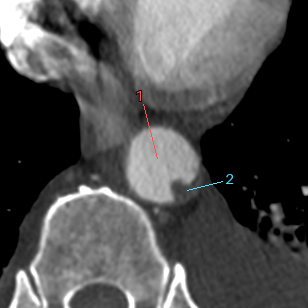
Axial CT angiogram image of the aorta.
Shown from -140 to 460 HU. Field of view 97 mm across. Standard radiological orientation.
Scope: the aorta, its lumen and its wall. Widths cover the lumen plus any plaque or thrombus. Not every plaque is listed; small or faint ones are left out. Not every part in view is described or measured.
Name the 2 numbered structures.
1. Patent lumen of the aorta.
2. Non-calcified plaque or thrombus in the aorta.
No aneurysm, dissection or stenosis here. Atherosclerosis, with non-calcified plaque or thrombus.